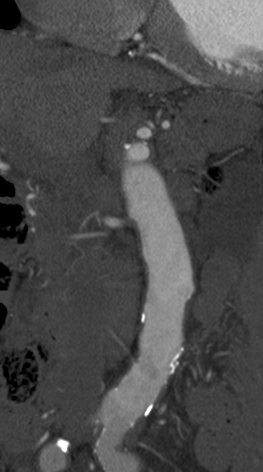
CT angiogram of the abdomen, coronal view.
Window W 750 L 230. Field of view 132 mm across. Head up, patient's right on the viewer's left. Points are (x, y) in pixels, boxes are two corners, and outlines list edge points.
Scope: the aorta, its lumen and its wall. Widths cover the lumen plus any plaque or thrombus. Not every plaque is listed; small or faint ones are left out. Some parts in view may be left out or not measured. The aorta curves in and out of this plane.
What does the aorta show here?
Abdominal aorta outline (136, 142) (149, 149) (143, 163) (161, 177) (173, 206) (189, 255) (193, 289) (183, 309) (183, 351) (150, 411) (124, 433) (100, 433) (101, 424) (91, 423) (92, 416) (140, 355) (144, 327) (140, 315) (150, 286) (142, 237) (129, 214) (124, 189) (127, 155) (119, 149): no aneurysm, dissection or stenosis, greatest width here about 21 mm. Wall calcification: (143, 317); (148, 410); (172, 365).
Left iliac artery outline (99, 434) (123, 434) (118, 448) (119, 457) (102, 470) (103, 467) (96, 463) (97, 456) (92, 447): single lumen, without aneurysm or stenosis.